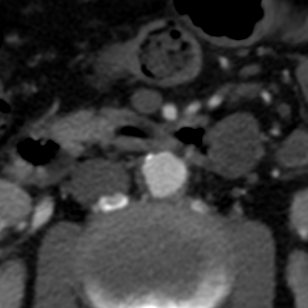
Axial CT angiography image of the abdomen.
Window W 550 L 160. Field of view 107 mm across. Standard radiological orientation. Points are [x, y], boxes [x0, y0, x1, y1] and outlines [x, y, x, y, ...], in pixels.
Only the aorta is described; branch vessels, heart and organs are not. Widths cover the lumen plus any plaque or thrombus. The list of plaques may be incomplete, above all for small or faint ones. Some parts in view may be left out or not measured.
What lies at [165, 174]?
Patent lumen of the abdominal aorta.
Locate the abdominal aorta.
Outline [156, 149, 168, 149, 182, 155, 189, 170, 186, 189, 170, 202, 150, 198, 137, 181, 140, 161].
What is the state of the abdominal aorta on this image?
Not aneurysmal, dissected or narrowed.
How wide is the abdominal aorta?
Diameter about 19 mm.
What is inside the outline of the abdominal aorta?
Patent lumen: outline [162, 151, 172, 153, 184, 163, 186, 180, 174, 194, 160, 198, 150, 192, 142, 165]. Non-calcified plaque or thrombus: [141, 180], on the right side, near 30 HU. Calcified plaque: [149, 157], along the right anterior wall.